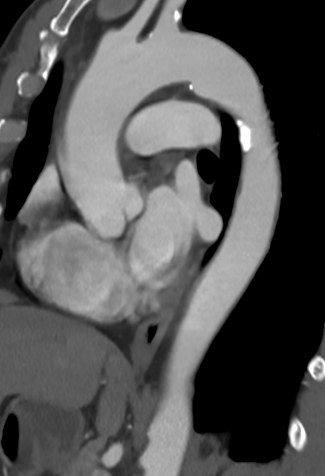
CT angiography, oblique sagittal view along the aortic arch.
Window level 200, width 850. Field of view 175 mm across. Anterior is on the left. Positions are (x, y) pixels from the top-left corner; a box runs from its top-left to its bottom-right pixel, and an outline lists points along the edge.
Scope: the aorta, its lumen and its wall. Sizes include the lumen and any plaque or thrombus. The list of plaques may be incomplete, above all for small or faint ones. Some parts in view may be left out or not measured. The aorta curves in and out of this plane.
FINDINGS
Aorta from the ascending part to the diaphragm (60, 31)-(277, 475): not aneurysmal, dissected or narrowed, greatest width here about 32 mm. Calcified plaque: (191, 87); (244, 139).
Summary:
No aneurysm, dissection or stenosis here. Atherosclerosis, with aortic wall calcification.